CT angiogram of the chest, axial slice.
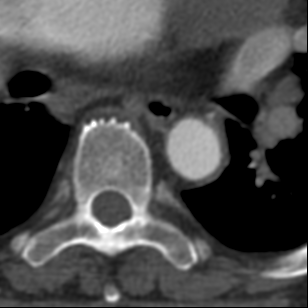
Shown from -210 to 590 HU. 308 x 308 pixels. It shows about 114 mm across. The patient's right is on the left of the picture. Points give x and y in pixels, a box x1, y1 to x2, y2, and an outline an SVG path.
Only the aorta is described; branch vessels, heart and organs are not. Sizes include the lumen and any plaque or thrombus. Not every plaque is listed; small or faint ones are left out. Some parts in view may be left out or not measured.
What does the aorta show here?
[{"segment": "descending thoracic aorta", "location": "x1=167 y1=115 x2=224 y2=179", "finding": "no aneurysm, dissection or stenosis", "size": "measuring 24 by 22 mm", "lumen": "near 350 HU"}]